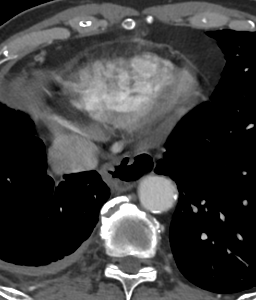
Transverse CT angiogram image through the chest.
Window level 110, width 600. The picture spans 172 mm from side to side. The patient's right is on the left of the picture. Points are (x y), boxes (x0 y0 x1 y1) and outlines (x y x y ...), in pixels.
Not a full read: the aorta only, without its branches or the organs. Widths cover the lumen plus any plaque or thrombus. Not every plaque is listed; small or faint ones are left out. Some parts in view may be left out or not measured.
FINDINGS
Descending aorta (139 176 176 213): not aneurysmal, dissected or narrowed, diameter about 26 mm. Patent lumen: about 230 HU. Calcified plaque: (154 211), along the posterior wall.
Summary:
No aneurysm, dissection or stenosis here. Atherosclerosis, with calcified plaque.